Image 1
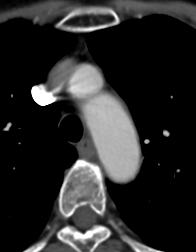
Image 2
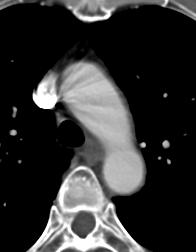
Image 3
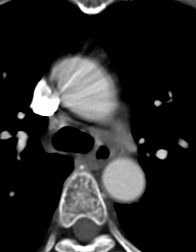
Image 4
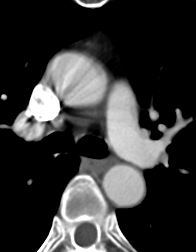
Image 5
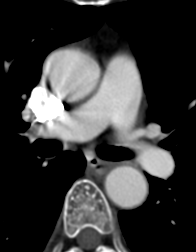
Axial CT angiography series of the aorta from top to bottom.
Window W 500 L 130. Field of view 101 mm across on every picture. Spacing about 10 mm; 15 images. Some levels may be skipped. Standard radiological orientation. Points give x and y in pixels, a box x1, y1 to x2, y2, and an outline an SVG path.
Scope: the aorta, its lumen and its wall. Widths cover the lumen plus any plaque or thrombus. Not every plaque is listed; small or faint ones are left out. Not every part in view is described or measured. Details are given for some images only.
Image 4. Ascending aorta x1=48 y1=53 x2=105 y2=104: single lumen, without aneurysm or stenosis, 32 x 26 mm. Descending aorta x1=101 y1=163 x2=146 y2=207: not aneurysmal, dissected or narrowed, 24 x 23 mm. Lumen: (x=123, y=189).
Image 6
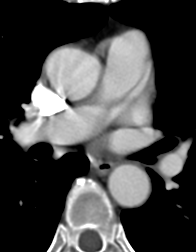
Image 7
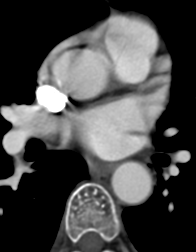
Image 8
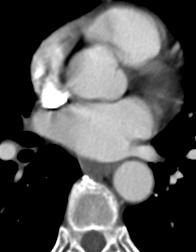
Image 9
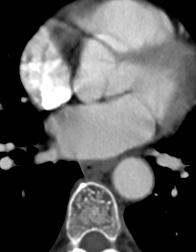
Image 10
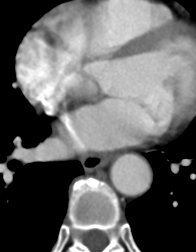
Image 10. Descending aorta x1=113 y1=155 x2=148 y2=193: no aneurysm, dissection or stenosis, 21 x 18 mm.
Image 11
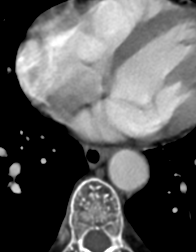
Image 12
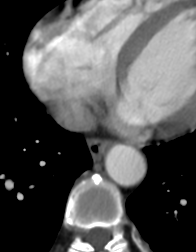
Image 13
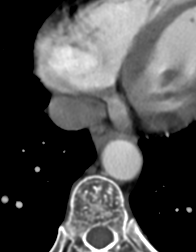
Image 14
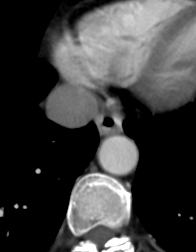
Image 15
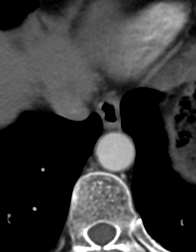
Image 15. Aorta x1=97 y1=134 x2=132 y2=169: not aneurysmal, dissected or narrowed, diameter about 19 mm.
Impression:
No aneurysm, dissection or stenosis on these images. Atherosclerosis, with non-calcified plaque or thrombus.